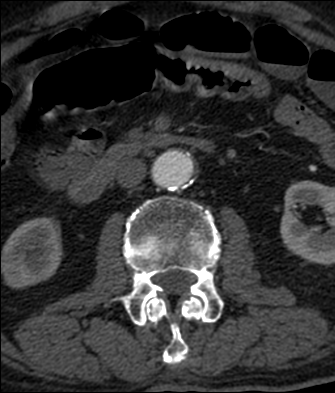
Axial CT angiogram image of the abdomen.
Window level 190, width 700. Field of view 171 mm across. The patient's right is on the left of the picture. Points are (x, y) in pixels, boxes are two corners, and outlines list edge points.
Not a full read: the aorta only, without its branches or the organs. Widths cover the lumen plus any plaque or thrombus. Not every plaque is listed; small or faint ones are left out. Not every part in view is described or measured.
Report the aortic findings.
[{"segment": "abdominal aorta", "location": "outline (173, 147) (186, 149) (198, 162) (197, 181) (184, 193) (168, 193) (162, 190) (153, 178) (152, 168) (156, 157) (165, 149)", "finding": "single lumen, without aneurysm or stenosis", "size": "measuring 24 by 24 mm", "patent lumen": "outline (169, 151) (177, 151) (189, 156) (193, 167) (188, 180) (183, 184) (165, 187) (155, 181) (152, 169) (157, 159), near 290 HU", "non-calcified plaque or thrombus": "(196, 171), along the left wall", "calcified plaque": "(172, 188), along the posterior wall"}]